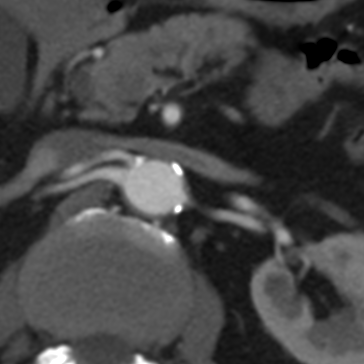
CT angiography of the abdomen, axial slice.
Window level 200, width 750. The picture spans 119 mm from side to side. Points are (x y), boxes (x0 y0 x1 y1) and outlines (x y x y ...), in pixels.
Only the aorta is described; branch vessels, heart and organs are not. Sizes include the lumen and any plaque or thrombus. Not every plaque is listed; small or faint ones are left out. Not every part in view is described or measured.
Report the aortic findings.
[{"segment": "abdominal aorta", "location": "(121 157 184 213)", "finding": "not aneurysmal, dissected or narrowed", "size": "about 18 mm wide, cut at a slant", "wall calcification": "(139 160), on the right anterior side; (177 169), on the left anterior side; (178 208), along the left posterior wall"}]